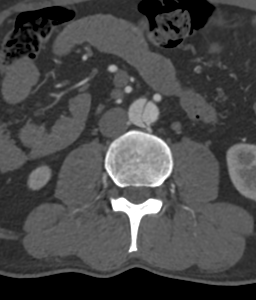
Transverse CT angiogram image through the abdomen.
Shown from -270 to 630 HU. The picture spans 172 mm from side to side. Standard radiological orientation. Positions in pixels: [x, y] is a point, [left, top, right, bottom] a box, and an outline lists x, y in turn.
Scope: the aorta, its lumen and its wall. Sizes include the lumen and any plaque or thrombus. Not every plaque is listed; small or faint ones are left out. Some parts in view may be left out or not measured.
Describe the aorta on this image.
Abdominal aorta [129, 99, 157, 126]: dissected, with a true and a false lumen, measuring 19 by 18 mm. True lumen: outline [148, 102, 151, 102, 157, 109, 156, 118, 148, 125, 144, 121, 144, 108], on the left side. False lumen: [136, 113], along the right wall, near 270 HU.